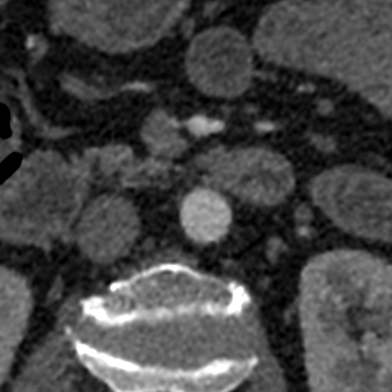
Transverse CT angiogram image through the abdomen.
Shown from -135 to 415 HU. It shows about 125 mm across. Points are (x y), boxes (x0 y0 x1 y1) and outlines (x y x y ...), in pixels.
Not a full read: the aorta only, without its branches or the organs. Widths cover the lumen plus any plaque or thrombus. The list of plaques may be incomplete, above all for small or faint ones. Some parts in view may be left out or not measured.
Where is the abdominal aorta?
(183 192 228 239).
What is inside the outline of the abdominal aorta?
Patent lumen: near 200 HU.
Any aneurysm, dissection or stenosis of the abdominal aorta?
Not aneurysmal, dissected or narrowed.
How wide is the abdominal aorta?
16 x 15 mm.